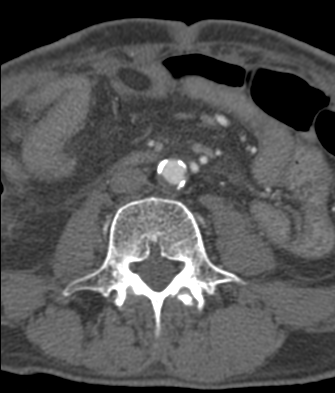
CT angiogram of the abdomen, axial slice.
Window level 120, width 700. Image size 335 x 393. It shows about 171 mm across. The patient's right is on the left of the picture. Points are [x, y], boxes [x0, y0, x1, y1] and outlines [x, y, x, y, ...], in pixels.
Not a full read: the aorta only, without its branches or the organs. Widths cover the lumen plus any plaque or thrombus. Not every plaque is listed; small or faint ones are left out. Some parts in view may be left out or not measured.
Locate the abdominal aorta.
[157, 160, 188, 189].
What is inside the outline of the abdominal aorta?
Lumen: [172, 174]. Wall calcification: [160, 167], along the right anterior wall; [180, 163], along the left anterior wall; [182, 183], on the left posterior side.
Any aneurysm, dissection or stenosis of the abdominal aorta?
Single lumen, without aneurysm or stenosis.
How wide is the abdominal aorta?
Measuring 17 by 15 mm.